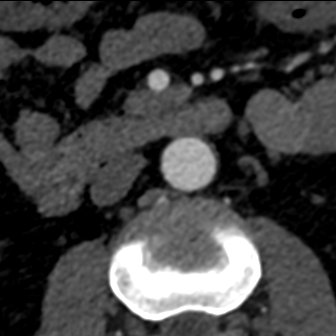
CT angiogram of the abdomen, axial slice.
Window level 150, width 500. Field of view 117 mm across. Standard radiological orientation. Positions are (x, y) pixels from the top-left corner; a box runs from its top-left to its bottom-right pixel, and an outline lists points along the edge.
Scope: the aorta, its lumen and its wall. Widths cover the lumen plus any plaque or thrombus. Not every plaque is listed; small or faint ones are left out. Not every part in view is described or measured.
Findings:
Abdominal aorta (163, 138)-(213, 189): not aneurysmal, dissected or narrowed, about 18 mm across. Lumen: near 230 HU.
Conclusion:
No aneurysm, dissection or stenosis here.